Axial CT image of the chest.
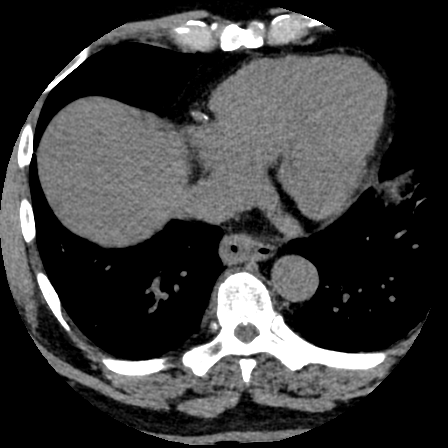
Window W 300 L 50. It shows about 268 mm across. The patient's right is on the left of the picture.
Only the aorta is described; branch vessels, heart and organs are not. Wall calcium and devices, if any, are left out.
The image passes through the descending thoracic aorta.
IMPRESSION
No intravenous contrast. The aortic blood measures about 50 HU. No significant aortic disease.